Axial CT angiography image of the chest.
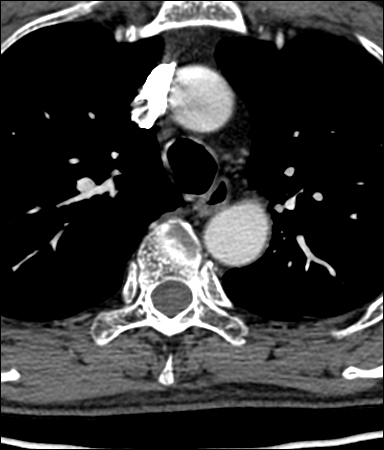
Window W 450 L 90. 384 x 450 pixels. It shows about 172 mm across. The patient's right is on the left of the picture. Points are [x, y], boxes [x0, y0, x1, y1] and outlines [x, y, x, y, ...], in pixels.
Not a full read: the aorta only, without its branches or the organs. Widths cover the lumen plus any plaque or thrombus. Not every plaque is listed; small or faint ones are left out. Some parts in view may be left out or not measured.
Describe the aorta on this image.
Ascending aorta: [167, 66, 231, 131]
- finding: no aneurysm, dissection or stenosis
- size: about 26 mm wide, cut at a slant
- patent lumen: about 200 HU
Descending thoracic aorta: [204, 204, 266, 264]
- finding: single lumen, without aneurysm or stenosis
- size: measuring 30 by 25 mm